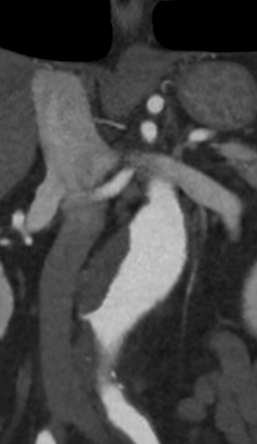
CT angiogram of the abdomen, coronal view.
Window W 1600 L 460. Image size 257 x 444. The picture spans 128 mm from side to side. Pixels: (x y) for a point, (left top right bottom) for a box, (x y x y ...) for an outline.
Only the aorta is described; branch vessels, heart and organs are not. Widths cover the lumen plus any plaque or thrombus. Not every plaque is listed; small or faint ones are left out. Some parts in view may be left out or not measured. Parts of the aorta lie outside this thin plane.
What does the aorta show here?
Abdominal aorta: outline (149 183 174 191 183 213 186 260 146 322 134 323 124 335 119 365 107 368 105 376 87 376 75 365 74 349 91 326 79 309 83 287 94 282 85 273 98 259 98 248 149 202)
- finding: aneurysmal
- size: only partly in this plane
- lumen: outline (150 185 171 186 174 191 179 209 183 213 186 260 177 280 165 297 157 300 153 307 136 320 123 334 117 350 110 356 103 352 92 328 94 314 108 292 120 263 130 249 129 224 136 213 149 202 147 192)
- non-calcified plaque or thrombus: (96 360); (108 262); (143 319)